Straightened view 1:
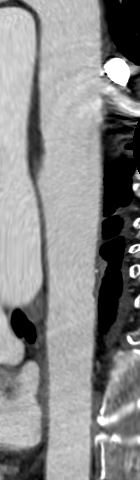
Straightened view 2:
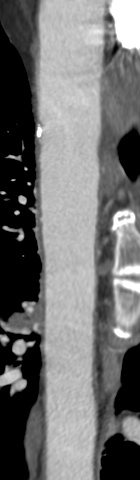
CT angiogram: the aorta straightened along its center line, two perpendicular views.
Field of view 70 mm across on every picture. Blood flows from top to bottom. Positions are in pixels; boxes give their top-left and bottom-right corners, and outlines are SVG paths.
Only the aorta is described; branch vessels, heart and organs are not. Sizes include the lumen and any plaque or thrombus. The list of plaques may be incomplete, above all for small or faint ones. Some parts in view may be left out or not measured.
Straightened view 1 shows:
Aorta from the ascending part to the descending thoracic part outline M26 0H98L100 61L115 87L102 106L98 128L102 176L93 264L98 268L94 280L98 287L92 331L89 479H46L49 363L44 311L48 270L43 205L36 182L45 153L38 79L41 23Z: single lumen, without aneurysm or stenosis, greatest width here about 34 mm.
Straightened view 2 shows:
Aorta from the ascending part to the descending thoracic part x1=36 y1=0 x2=105 y2=479: not aneurysmal, dissected or narrowed, up to about 32 mm wide on this picture. Non-calcified plaque or thrombus: (x=97, y=252). Calcified plaque: (x=38, y=133).
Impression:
No aneurysm, dissection or stenosis here. Atherosclerosis, with calcified and non-calcified wall material.